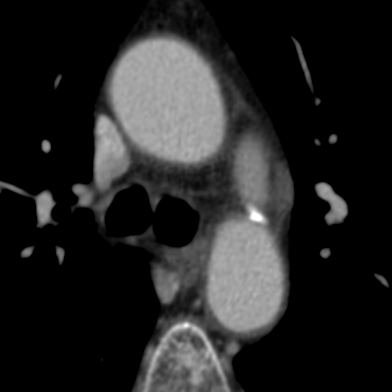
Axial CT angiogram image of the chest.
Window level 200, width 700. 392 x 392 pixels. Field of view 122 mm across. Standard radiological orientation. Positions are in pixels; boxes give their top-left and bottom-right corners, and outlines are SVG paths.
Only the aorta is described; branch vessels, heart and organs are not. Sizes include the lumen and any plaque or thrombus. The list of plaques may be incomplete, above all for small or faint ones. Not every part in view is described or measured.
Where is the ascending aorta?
Outline M153 40L177 42L188 49L208 69L214 83L221 108V138L197 160L166 158L140 145L125 130L116 110V69L130 51Z.
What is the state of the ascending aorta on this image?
Not aneurysmal, dissected or narrowed.
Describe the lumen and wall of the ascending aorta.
Patent lumen: about 300 HU.
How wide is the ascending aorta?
About 31 mm wide, cut at a slant.
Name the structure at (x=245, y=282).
Patent lumen of the descending thoracic aorta.
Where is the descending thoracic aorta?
Outline M249 208L262 213L264 233L273 242L279 258L281 300L266 324L233 328L218 317L209 302L211 256L222 232Z.
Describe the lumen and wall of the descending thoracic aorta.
Patent lumen: about 290 HU. Calcified plaque: (x=256, y=217), along the anterior wall.
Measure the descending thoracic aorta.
About 23 mm wide, cut at a slant.
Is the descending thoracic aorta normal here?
Single lumen, without aneurysm or stenosis.